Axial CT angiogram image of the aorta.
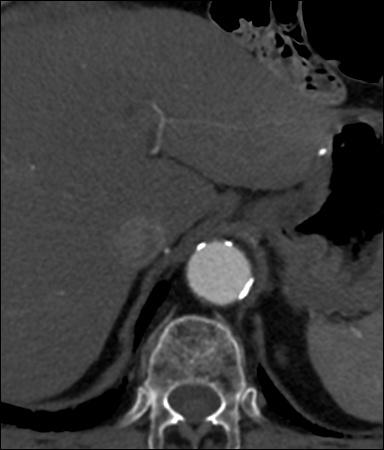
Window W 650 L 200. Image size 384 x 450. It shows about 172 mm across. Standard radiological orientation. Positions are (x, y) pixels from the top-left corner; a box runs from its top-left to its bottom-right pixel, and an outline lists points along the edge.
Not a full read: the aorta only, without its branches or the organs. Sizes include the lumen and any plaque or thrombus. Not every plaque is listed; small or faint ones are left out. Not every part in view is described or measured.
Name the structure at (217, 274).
Lumen of the aorta.
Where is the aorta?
(186, 242)-(252, 303).
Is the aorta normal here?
Mildly dilated; no dissection or stenosis.
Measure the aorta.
Measuring 31 by 27 mm.
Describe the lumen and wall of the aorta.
Lumen: near 270 HU. Calcified plaque: (201, 246), along the right anterior wall; (228, 243), along the anterior wall; (243, 294), on the left posterior side.